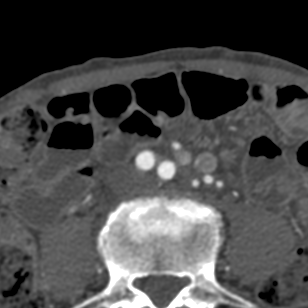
Transverse CT angiography image through the lower abdomen.
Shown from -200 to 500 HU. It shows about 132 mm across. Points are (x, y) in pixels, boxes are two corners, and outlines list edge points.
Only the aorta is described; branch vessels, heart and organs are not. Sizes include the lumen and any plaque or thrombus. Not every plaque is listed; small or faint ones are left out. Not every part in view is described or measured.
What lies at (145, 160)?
Patent lumen of the right iliac artery.
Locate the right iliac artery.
(137, 153)-(153, 168).
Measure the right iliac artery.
About 7 mm wide, cut at a slant.
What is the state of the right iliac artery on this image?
Single lumen, without aneurysm or stenosis.
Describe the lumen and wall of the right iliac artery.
Patent lumen: near 420 HU.
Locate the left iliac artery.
(159, 162)-(174, 177).
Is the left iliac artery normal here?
Not aneurysmal, dissected or narrowed.
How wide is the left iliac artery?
Measuring 7 by 7 mm.
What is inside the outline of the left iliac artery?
Patent lumen: near 430 HU.